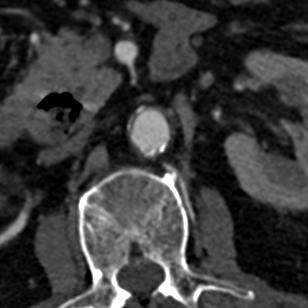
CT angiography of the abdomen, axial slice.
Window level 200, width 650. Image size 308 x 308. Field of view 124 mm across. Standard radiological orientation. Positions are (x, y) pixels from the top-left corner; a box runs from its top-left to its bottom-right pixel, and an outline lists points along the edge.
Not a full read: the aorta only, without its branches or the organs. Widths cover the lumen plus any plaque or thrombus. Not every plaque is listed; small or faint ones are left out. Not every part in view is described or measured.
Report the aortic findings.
Abdominal aorta: outline (141, 110) (156, 111) (167, 125) (168, 142) (153, 155) (143, 155) (133, 140) (134, 124)
- finding: single lumen, without aneurysm or stenosis
- size: short axis about 14 mm (oblique cut)
- lumen: (150, 128), near 290 HU
- wall calcification: (162, 148), on the posterior side